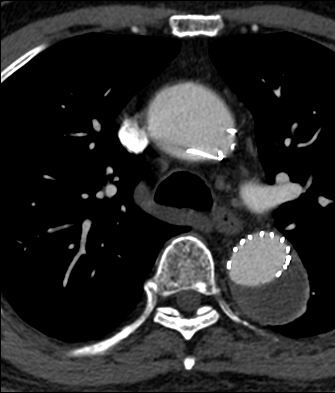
Axial CT angiogram image of the chest.
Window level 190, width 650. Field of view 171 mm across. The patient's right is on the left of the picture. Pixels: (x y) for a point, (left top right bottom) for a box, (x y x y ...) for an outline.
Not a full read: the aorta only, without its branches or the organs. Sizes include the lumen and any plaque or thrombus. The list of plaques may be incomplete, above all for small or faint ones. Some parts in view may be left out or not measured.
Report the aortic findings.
[{"segment": "ascending aorta", "location": "outline (183 83 202 85 211 90 224 103 233 120 233 147 227 155 217 154 203 160 181 159 170 155 145 132 149 104 167 86)", "finding": "wider than usual", "size": "about 43 mm across", "patent lumen": "about 280 HU"},
{"segment": "descending aorta", "location": "outline (265 232 278 236 296 254 306 273 306 305 300 315 288 323 260 323 252 319 242 312 231 293 229 268 232 263 232 253 252 234)", "finding": "dissected segment", "size": "measuring 49 by 39 mm", "true lumen": "outline (266 232 286 245 282 269 273 274 271 281 259 286 236 283 229 276 232 254 245 240 249 242 252 234 258 233 261 237), along the right anterior wall", "non-calcified plaque or thrombus": "(280 300), on the left posterior side, about 20 HU"}]